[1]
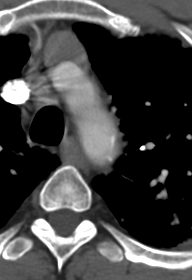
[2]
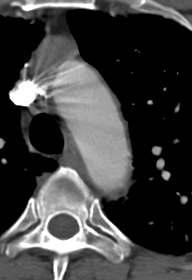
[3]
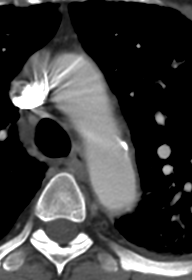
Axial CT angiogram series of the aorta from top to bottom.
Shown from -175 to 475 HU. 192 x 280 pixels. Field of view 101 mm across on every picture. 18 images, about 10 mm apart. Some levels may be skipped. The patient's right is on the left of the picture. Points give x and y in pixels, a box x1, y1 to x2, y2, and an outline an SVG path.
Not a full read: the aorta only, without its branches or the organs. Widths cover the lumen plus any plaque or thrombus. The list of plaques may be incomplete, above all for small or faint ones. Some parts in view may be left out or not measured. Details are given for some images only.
Image 1. Aortic arch outline M62 62L73 63L83 73L92 85L97 107L111 122L115 146L113 152L103 159L91 158L85 150L79 129V117L67 102V91L58 89L53 84L52 71Z: not aneurysmal, dissected or narrowed, cut off-center by this plane.
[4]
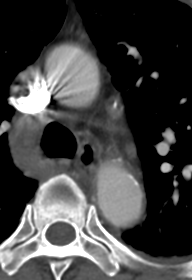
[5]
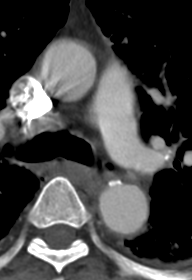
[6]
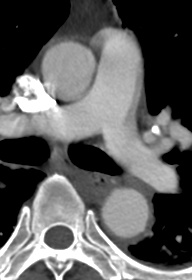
Image 6. Ascending aorta outline M61 43L79 44L88 49L93 56L94 68L90 74V80L83 93L78 97L51 96L44 88V57L51 48Z: not aneurysmal, dissected or narrowed, about 29 mm across. Descending aorta outline M121 189L134 190L142 195L148 210L144 227L130 236L117 235L106 224L103 217V206L107 199L116 190Z: not aneurysmal, dissected or narrowed, diameter about 24 mm.
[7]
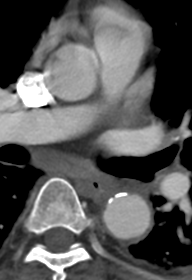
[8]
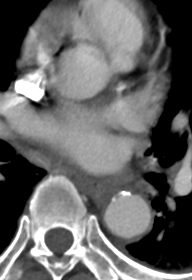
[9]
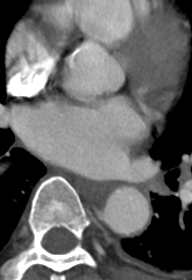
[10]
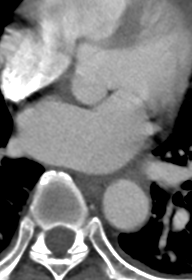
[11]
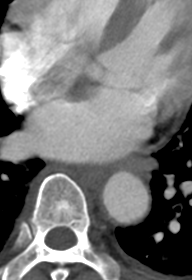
Image 8. Descending aorta outline M121 191H131L139 196L148 208V226L143 231L131 236H121L114 232L106 221V211L112 197Z: single lumen, without aneurysm or stenosis, about 24 mm across. Wall calcification: (x=124, y=193), on the anterior side.
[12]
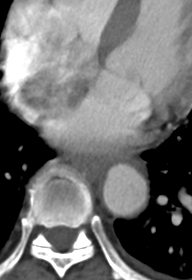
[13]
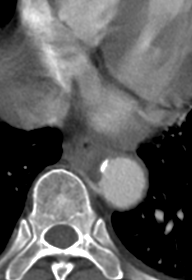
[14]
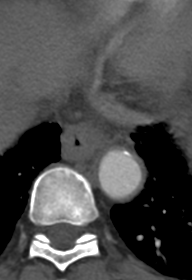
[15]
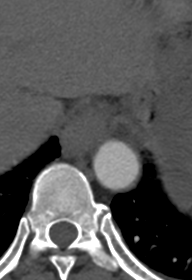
Image 14. Aorta outline M110 151L129 153L138 165L140 180L130 193L111 195L102 186L99 178L100 165Z: not aneurysmal, dissected or narrowed, measuring 24 by 22 mm.
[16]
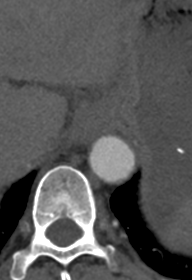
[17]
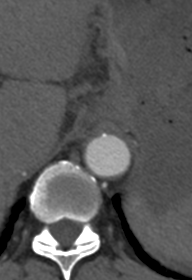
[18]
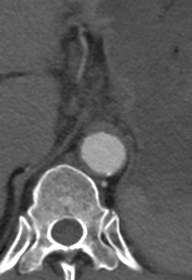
Image 18. Aorta outline M99 129L116 132L125 144L124 162L111 175L90 171L81 159V144L84 137Z: single lumen, without aneurysm or stenosis, diameter about 24 mm. Patent lumen: (x=103, y=153).
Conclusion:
No aneurysm, dissection or stenosis on these images. Atherosclerosis, with calcified and non-calcified wall material.